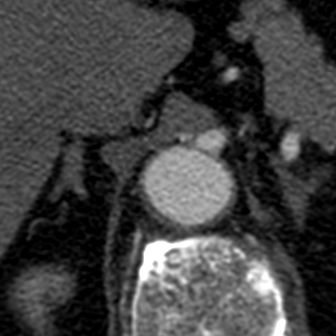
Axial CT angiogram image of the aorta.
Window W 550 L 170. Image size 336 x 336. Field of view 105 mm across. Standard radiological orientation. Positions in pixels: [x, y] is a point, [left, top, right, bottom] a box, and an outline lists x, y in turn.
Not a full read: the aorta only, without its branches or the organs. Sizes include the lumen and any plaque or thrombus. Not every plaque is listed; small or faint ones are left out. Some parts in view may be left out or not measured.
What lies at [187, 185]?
Contrast-filled lumen of the aorta.
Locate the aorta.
Outline [173, 147, 196, 149, 212, 158, 227, 171, 233, 184, 233, 202, 227, 214, 205, 230, 188, 230, 153, 217, 140, 197, 140, 180, 146, 167].
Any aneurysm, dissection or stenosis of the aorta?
Mild dilatation; no dissection or stenosis.
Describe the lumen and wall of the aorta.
Contrast-filled lumen: near 240 HU. Non-calcified wall material: [151, 208], on the right posterior side; [219, 216], on the left posterior side.
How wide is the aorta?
About 27 mm across.